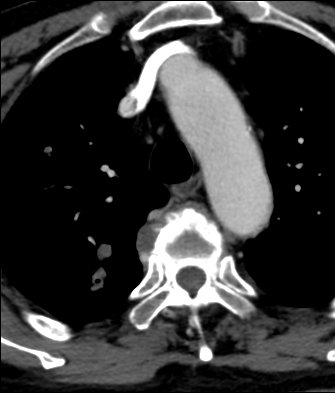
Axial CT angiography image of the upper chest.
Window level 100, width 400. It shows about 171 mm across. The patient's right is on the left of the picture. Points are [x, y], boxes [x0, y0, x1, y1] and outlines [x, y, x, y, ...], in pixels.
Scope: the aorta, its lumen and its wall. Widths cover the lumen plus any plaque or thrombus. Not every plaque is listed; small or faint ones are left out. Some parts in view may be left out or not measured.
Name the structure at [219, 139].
Patent lumen of the aortic arch.
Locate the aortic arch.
Outline [174, 54, 189, 54, 202, 68, 215, 73, 235, 98, 243, 114, 244, 123, 251, 130, 251, 138, 256, 147, 262, 173, 269, 190, 266, 218, 254, 231, 246, 233, 233, 231, 217, 215, 208, 191, 202, 160, 179, 128, 170, 107, 168, 88, 161, 80, 161, 64].
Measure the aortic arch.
Cut lengthwise, about 31 mm wide.
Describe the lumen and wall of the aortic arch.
Patent lumen: near 180 HU.
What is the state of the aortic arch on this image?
No aneurysm, dissection or stenosis.